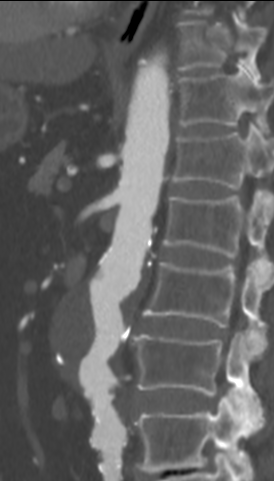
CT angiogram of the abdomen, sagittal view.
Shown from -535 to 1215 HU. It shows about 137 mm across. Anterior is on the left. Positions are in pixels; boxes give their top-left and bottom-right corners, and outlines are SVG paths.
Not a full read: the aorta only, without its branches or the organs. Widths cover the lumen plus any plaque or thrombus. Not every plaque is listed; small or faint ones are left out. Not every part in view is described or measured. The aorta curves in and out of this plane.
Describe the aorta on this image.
Aorta from the diaphragm to the abdominal part outline M155 53L167 56L165 70L172 88L168 116L170 140L159 201L151 218L155 236L151 238L150 251L144 249L141 252L140 249L111 244L117 214L113 188L120 179L117 173L122 162L116 151L125 139L127 107L136 63Z: not aneurysmal, dissected or narrowed, up to about 23 mm wide on this picture. Calcified plaque: (x=149, y=242).
Abdominal aorta outline M110 244L144 250L151 260L146 288L128 318L130 333L115 358L121 365L127 406L132 408L128 410L127 444L90 437V407L80 394H72L69 378L59 374L48 341L64 295L93 274Z: aneurysm, up to about 36 mm wide on this picture. Contrast-filled lumen: (x=112, y=288), about 700 HU. Non-calcified wall material: outline M85 280L88 281L93 335L77 366L81 391L73 394L67 384L69 378L59 373L65 362L60 354L51 350L49 333L64 296Z; outline M113 357L120 365V376L126 385L123 394L128 398V426L124 424L113 404L115 398L113 390L120 385L118 377L109 364V359Z; outline M142 270L148 272L144 283L145 289L131 308V316L125 324L120 305L139 286Z. Calcified plaque: (x=59, y=359); (x=98, y=420); (x=111, y=249); (x=126, y=334).